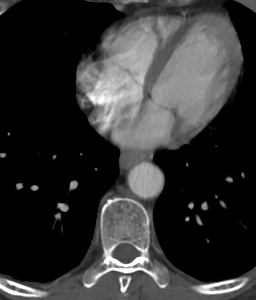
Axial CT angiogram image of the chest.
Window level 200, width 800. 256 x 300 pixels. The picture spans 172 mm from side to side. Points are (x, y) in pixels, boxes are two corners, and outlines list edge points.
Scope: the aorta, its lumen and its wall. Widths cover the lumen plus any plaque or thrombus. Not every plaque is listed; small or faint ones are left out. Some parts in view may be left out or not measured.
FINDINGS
Descending thoracic aorta (126, 162)-(162, 198): single lumen, without aneurysm or stenosis, about 25 mm across. Lumen: near 300 HU.
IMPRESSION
No aneurysm, dissection or stenosis here.